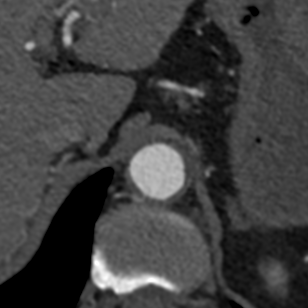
Transverse CT angiogram image through the aorta.
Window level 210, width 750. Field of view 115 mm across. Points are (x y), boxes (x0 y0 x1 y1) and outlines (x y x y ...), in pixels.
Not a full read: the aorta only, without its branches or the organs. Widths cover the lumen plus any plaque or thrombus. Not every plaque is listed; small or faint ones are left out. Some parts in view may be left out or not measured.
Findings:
Aorta (131 144 184 197): single lumen, without aneurysm or stenosis, about 20 mm across. Patent lumen: near 360 HU.
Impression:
No aneurysm, dissection or stenosis here.